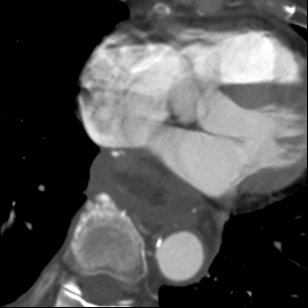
Axial CT angiography image of the chest.
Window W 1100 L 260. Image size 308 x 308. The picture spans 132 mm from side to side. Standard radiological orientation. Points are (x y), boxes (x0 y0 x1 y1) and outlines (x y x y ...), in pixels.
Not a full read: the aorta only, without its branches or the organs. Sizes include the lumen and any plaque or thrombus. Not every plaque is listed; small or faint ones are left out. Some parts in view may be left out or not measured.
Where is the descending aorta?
Outline (181 223 194 223 208 239 207 267 193 283 165 283 159 263 154 258 154 241 167 226).
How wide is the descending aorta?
27 x 24 mm.
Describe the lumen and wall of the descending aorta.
Patent lumen: outline (178 233 192 234 199 241 202 250 199 267 186 279 166 276 160 269 156 252 162 241), near 490 HU. Non-calcified plaque or thrombus: (166 280), on the right posterior side; (187 228), along the left anterior wall. Calcified plaque: (159 242), along the right anterior wall.
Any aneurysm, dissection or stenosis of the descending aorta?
No aneurysm, dissection or stenosis.